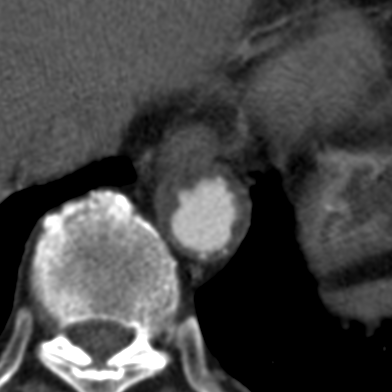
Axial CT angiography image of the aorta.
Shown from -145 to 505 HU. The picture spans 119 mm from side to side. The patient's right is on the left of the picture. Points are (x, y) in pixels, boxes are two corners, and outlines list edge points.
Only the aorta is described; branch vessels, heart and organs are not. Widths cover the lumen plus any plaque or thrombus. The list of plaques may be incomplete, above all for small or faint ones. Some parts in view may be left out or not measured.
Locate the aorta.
Outline (199, 162) (217, 164) (230, 171) (244, 187) (248, 202) (244, 233) (225, 254) (208, 258) (190, 256) (177, 249) (163, 233) (159, 218) (163, 187) (184, 166).
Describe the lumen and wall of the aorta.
Patent lumen: outline (218, 176) (235, 197) (237, 218) (224, 248) (199, 258) (197, 251) (172, 233) (170, 220) (179, 206) (180, 191) (190, 191) (202, 179), about 320 HU. Non-calcified plaque or thrombus: (186, 178), on the anterior side.
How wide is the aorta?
Measuring 29 by 27 mm.
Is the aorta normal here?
No aneurysm, dissection or stenosis.